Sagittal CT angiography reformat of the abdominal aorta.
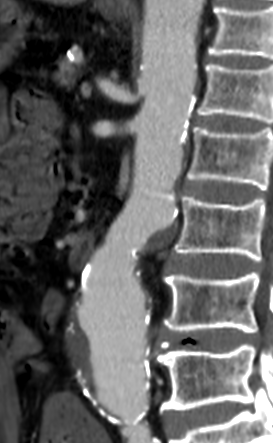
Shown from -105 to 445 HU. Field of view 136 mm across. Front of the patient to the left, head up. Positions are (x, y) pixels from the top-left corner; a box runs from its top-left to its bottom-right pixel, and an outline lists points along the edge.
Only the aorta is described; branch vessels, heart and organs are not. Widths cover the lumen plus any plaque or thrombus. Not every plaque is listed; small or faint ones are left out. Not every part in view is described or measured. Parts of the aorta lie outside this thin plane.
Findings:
Aorta from the descending thoracic part to the abdominal part outline (145, 0) (203, 0) (196, 30) (203, 33) (194, 37) (199, 84) (193, 89) (199, 91) (185, 123) (189, 143) (178, 180) (177, 233) (137, 264) (106, 236) (133, 186) (137, 135) (131, 120) (144, 104) (137, 73): mildly dilated in the abdominal part, greatest width here about 28 mm. Non-calcified plaque or thrombus: (159, 239); (175, 187); (185, 152). Calcified plaque: (133, 252); (170, 196); (175, 213); (184, 135); (193, 101).
Abdominal aorta (60, 237)-(153, 414): aneurysmal, greatest width here about 41 mm. Patent lumen: (113, 318). Non-calcified plaque or thrombus: outline (74, 309) (80, 329) (83, 330) (88, 340) (88, 359) (95, 387) (95, 399) (84, 386) (78, 383) (82, 378) (74, 373) (74, 369) (69, 368) (67, 361) (69, 345) (66, 343) (66, 338) (67, 333) (72, 331) (70, 321) (66, 318), about 50 HU. Calcified plaque: (85, 273); (85, 392); (147, 319); (147, 368).
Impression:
Mild dilatation of the abdominal aorta. Aneurysm of the abdominal aorta. Calcified plaque and non-calcified plaque or thrombus.